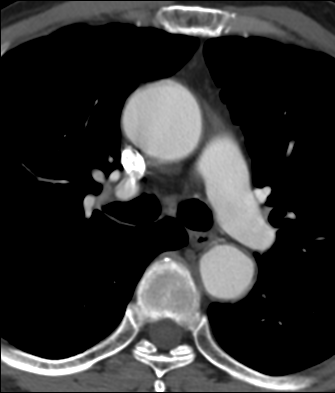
Axial CT angiogram image of the chest.
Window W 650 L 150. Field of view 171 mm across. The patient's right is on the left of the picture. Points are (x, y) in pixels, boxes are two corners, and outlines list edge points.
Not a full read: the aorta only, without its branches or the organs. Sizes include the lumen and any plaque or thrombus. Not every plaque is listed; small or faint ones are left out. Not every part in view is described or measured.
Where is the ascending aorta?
(123, 81)-(201, 160).
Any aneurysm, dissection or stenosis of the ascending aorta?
Mild dilatation; no dissection or stenosis.
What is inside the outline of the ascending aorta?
Lumen: about 310 HU.
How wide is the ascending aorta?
Measuring 41 by 38 mm.
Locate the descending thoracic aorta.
(200, 245)-(252, 298).
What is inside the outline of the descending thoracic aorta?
Lumen: near 290 HU.
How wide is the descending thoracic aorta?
Diameter about 27 mm.
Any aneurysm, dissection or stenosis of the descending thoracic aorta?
Not aneurysmal, dissected or narrowed.